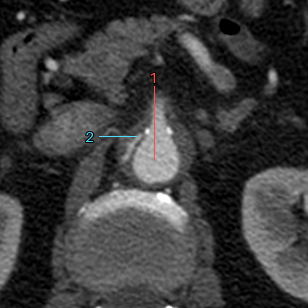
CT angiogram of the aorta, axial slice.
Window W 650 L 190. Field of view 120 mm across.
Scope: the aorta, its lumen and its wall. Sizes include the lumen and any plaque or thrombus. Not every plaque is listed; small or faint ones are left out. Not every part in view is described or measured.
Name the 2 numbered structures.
1. True lumen of the aorta.
2. False lumen of the aorta.
Dissection of the aorta. Aortic wall calcification.